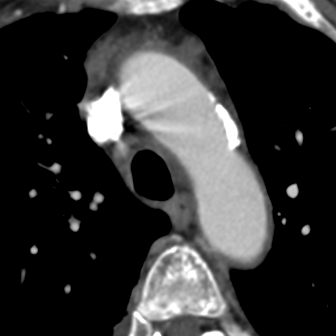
Axial CT angiography image of the upper chest.
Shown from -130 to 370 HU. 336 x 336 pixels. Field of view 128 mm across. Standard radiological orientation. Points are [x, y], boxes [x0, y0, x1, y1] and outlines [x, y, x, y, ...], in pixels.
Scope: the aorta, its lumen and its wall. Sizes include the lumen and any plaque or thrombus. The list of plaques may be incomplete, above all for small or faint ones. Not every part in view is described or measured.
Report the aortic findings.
Aortic arch: outline [139, 54, 166, 55, 182, 64, 226, 110, 235, 130, 237, 148, 260, 169, 270, 193, 274, 243, 258, 266, 231, 266, 208, 248, 195, 182, 188, 168, 169, 146, 120, 104, 121, 72, 125, 64]
- finding: single lumen, without aneurysm or stenosis
- size: seen along its length, about 27 mm in width
- non-calcified wall material: outline [243, 156, 249, 156, 260, 169, 270, 193, 274, 215, 274, 243, 261, 263, 251, 268, 231, 266, 212, 252, 214, 248, 234, 258, 249, 260, 259, 252, 264, 240, 266, 213, 262, 193, 252, 172, 243, 162], near 40 HU
- calcified plaque: [211, 98]; [231, 130]